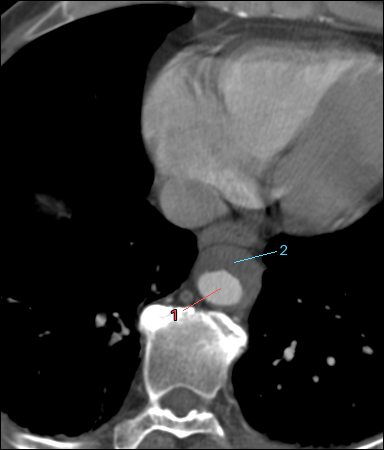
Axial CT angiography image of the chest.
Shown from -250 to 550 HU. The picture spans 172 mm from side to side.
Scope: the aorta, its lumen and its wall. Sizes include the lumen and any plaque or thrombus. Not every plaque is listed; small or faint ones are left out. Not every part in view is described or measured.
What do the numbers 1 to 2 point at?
1. Contrast-filled lumen of the descending thoracic aorta.
2. Wall thickening in the descending thoracic aorta.
Non-enhancing wall thickening of the descending thoracic aorta.